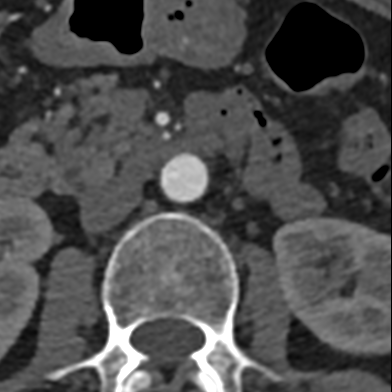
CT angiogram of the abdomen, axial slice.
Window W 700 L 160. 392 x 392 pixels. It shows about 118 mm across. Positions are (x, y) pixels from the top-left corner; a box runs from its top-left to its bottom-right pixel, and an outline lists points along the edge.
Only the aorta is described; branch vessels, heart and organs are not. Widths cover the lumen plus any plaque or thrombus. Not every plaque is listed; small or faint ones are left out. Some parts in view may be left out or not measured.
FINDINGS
Abdominal aorta (162, 157)-(205, 199): single lumen, without aneurysm or stenosis, diameter about 13 mm.
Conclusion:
No aneurysm, dissection or stenosis here.